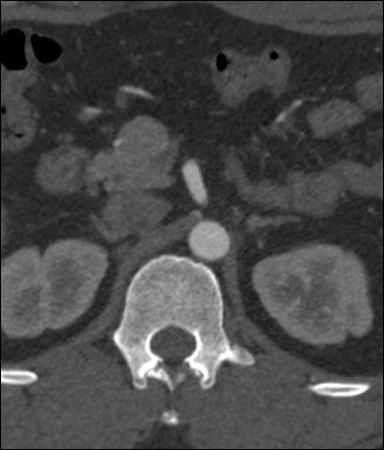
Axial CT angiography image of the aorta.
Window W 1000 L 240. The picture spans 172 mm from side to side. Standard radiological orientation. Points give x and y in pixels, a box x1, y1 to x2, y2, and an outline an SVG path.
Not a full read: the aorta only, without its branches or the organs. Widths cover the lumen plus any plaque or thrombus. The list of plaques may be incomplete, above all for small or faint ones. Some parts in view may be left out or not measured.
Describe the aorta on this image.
[{"segment": "aorta", "location": "x1=191 y1=222 x2=228 y2=258", "finding": "single lumen, without aneurysm or stenosis", "size": "measuring 18 by 16 mm"}]